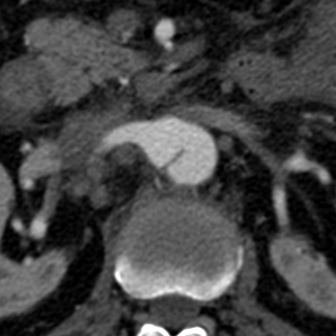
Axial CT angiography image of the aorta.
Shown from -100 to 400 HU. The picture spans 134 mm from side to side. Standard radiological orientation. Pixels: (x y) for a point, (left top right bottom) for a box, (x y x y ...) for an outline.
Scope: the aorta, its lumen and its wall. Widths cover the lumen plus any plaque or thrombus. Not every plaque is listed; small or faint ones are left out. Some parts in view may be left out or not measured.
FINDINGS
Aorta (143 116 216 184): dissection, about 24 mm wide, cut at a slant. True lumen: (167 136), on the right anterior side. False lumen: (195 162), along the left posterior wall, about 230 HU.
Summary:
Dissection of the aorta.